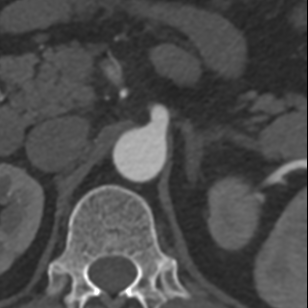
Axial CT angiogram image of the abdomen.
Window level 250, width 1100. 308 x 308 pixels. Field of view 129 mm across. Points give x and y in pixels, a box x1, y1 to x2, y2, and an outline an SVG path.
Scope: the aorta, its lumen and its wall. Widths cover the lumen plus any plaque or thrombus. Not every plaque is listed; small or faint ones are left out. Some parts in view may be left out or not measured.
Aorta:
Abdominal aorta x1=113 y1=117 x2=166 y2=180: single lumen, without aneurysm or stenosis, short axis about 21 mm (oblique cut). Patent lumen: about 440 HU.
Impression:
No aneurysm, dissection or stenosis here.